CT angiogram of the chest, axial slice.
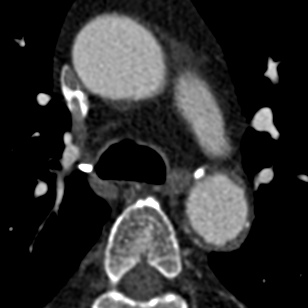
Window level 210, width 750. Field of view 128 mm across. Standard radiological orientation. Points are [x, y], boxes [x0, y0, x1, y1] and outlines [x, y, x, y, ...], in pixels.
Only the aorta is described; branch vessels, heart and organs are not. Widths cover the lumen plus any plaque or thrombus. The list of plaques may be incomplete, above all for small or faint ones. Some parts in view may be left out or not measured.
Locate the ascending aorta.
[72, 16, 163, 103].
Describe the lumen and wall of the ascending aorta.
Contrast-filled lumen: near 330 HU.
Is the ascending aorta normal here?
Slightly wide (borderline), with no dissection or stenosis.
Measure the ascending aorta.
About 37 mm across.
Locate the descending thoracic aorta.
[181, 170, 253, 246].
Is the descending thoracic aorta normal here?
Wider than usual; no dissection or stenosis.
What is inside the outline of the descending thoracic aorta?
Contrast-filled lumen: outline [215, 175, 224, 175, 238, 186, 243, 191, 246, 204, 245, 225, 224, 244, 206, 241, 191, 225, 186, 211, 191, 189, 199, 181], about 310 HU. Non-calcified wall material: [187, 224], along the right posterior wall; outline [246, 188, 253, 201, 251, 222, 246, 220], on the left side. Calcified plaque: [199, 172], on the right anterior side.
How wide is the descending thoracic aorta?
32 x 30 mm.